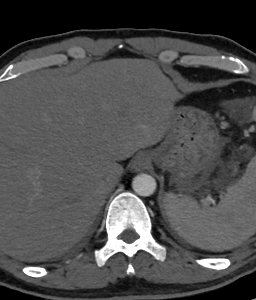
Axial CT angiography image of the aorta.
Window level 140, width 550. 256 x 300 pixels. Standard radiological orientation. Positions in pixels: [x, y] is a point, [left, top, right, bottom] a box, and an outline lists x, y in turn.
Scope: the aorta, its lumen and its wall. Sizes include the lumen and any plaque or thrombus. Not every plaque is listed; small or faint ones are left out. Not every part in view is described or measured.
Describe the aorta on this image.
[{"segment": "aorta", "location": "[133, 174, 155, 195]", "finding": "no aneurysm, dissection or stenosis"}]